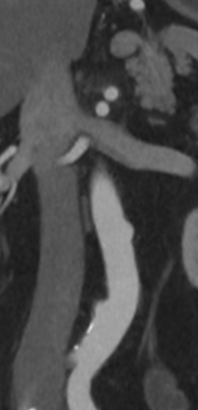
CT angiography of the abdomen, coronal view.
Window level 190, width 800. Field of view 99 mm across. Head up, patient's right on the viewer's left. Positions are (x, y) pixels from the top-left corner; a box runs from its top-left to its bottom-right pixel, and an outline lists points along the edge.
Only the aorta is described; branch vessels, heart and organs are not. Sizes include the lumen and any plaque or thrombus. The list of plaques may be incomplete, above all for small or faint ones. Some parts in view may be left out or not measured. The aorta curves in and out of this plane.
Aorta:
Abdominal aorta outline (99, 178) (109, 182) (122, 218) (131, 231) (136, 302) (128, 325) (104, 360) (99, 365) (77, 365) (72, 357) (75, 346) (84, 340) (97, 305) (107, 301) (111, 294) (107, 262) (93, 215) (93, 191): single lumen, without aneurysm or stenosis, up to about 17 mm wide on this picture. Calcified plaque: (91, 327).
Left iliac artery (69, 366)-(99, 395): not aneurysmal, dissected or narrowed.
Impression:
No aneurysm, dissection or stenosis here. Atherosclerosis, with calcified plaque.